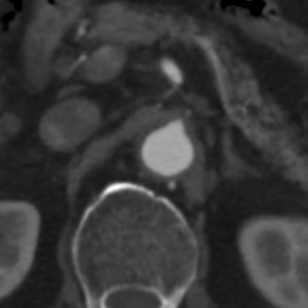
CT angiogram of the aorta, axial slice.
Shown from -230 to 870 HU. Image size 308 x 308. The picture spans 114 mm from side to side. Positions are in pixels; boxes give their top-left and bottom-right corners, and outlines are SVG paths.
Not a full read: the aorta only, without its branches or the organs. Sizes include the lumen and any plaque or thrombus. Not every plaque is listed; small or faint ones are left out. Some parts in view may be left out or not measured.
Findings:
Aorta outline M169 122H180L184 126V132L193 146V160L185 170L175 175H160L143 162L141 146L152 131Z: not aneurysmal, dissected or narrowed, about 20 mm across.
IMPRESSION
No aneurysm, dissection or stenosis here.